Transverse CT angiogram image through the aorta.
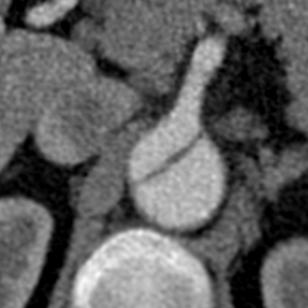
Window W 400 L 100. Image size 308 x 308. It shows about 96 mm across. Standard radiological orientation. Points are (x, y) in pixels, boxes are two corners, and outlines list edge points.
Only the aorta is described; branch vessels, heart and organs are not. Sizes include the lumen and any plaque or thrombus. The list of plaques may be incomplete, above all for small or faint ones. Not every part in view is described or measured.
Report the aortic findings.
Aorta (130, 111)-(223, 228): dissection, measuring 35 by 29 mm. True lumen: outline (176, 111) (199, 126) (197, 133) (143, 181) (131, 181) (130, 152) (165, 117) (170, 114) (174, 117), along the right anterior wall, near 180 HU. False lumen: outline (203, 137) (217, 150) (221, 163) (223, 187) (219, 201) (209, 213) (203, 211) (199, 221) (181, 228) (175, 225) (167, 228) (138, 205) (134, 188) (178, 162), along the left posterior wall, near 180 HU.